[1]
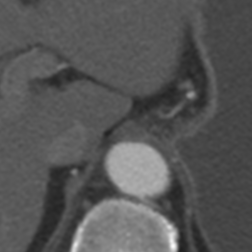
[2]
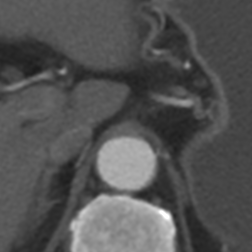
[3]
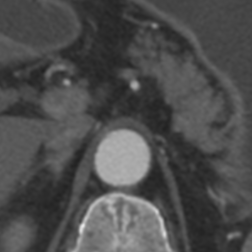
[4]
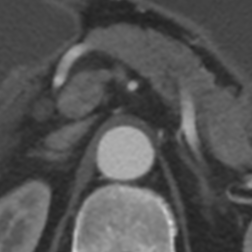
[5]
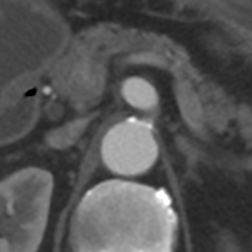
Axial CT angiography series of the aorta from top to bottom.
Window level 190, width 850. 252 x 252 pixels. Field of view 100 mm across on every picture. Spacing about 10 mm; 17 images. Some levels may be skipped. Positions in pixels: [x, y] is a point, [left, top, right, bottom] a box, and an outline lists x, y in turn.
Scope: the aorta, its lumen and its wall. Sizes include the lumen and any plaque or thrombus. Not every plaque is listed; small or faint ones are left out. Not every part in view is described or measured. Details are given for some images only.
Image 1. Aorta outline [122, 141, 151, 146, 165, 160, 168, 182, 161, 193, 137, 199, 124, 193, 110, 179, 107, 155]: not aneurysmal, dissected or narrowed, measuring 26 by 21 mm.
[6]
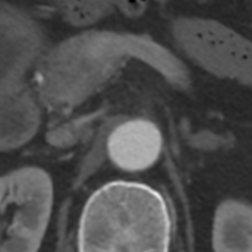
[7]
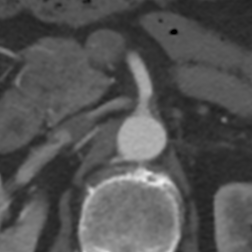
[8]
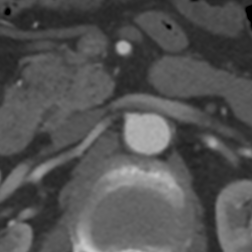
Image 6. Aorta outline [132, 119, 146, 119, 153, 123, 161, 138, 158, 157, 149, 166, 135, 171, 120, 167, 108, 155, 108, 137, 119, 124]: not aneurysmal, dissected or narrowed, 22 x 20 mm.
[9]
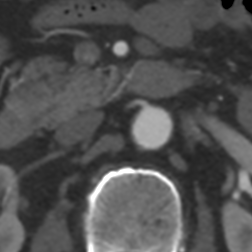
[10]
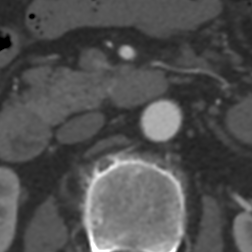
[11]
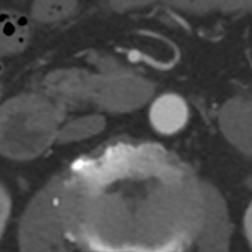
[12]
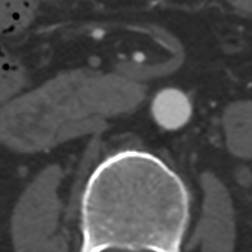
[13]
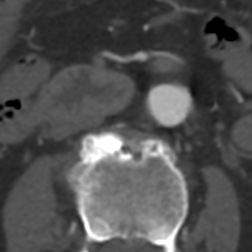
Image 11. Abdominal aorta outline [162, 94, 175, 94, 187, 106, 185, 123, 171, 133, 159, 132, 150, 121, 150, 107]: no aneurysm, dissection or stenosis, about 16 mm across.
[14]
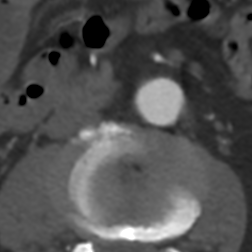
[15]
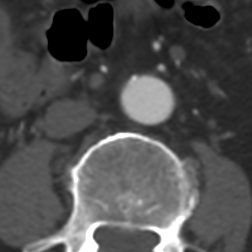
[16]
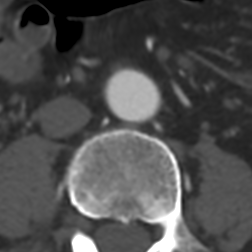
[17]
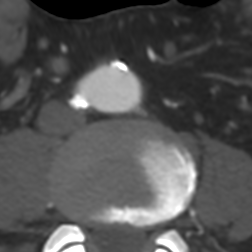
Image 15. Abdominal aorta outline [132, 75, 152, 75, 170, 89, 173, 106, 161, 122, 142, 123, 125, 113, 122, 91]: no aneurysm, dissection or stenosis, measuring 21 by 19 mm.
Impression:
No aneurysm, dissection or stenosis on these images. Atherosclerosis, with calcified plaque.